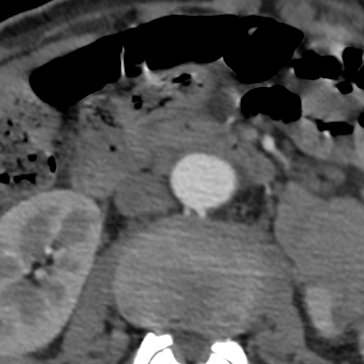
Axial CT angiogram image of the abdomen.
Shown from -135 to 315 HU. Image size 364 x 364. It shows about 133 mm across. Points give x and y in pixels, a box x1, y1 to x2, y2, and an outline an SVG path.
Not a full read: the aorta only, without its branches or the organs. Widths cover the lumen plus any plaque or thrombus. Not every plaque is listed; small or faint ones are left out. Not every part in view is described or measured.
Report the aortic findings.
Abdominal aorta: x1=172 y1=154 x2=233 y2=208
- finding: no aneurysm, dissection or stenosis
- size: about 20 mm wide, cut at a slant